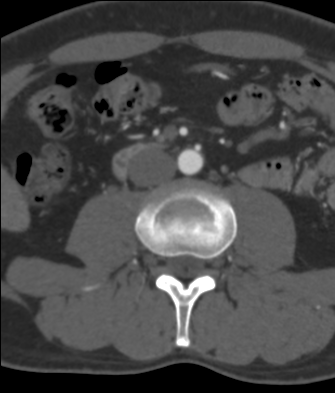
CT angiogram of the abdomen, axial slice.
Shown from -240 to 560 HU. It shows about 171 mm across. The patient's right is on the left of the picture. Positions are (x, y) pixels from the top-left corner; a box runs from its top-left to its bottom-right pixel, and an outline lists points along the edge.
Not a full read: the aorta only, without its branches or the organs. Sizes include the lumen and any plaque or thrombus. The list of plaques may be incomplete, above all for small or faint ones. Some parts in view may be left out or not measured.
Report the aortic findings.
[{"segment": "abdominal aorta", "location": "outline (186, 151) (195, 152) (201, 159) (201, 165) (193, 172) (185, 172) (179, 166) (179, 158)", "finding": "unremarkable", "size": "12 x 11 mm"}]